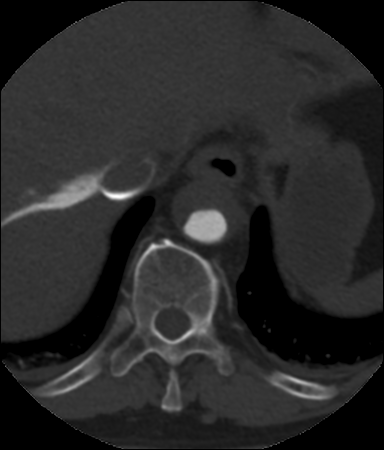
Axial CT angiography image of the aorta.
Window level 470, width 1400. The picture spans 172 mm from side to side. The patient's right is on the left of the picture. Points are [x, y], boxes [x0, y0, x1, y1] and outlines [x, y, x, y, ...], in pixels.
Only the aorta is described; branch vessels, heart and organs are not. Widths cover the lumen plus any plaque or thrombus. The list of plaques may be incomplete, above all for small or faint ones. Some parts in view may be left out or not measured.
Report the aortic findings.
[{"segment": "aorta", "location": "[173, 179, 243, 242]", "finding": "dissection", "size": "measuring 33 by 29 mm", "true lumen": "outline [208, 209, 218, 210, 224, 216, 227, 225, 224, 234, 213, 242, 192, 239, 183, 230, 188, 217, 197, 210], on the posterior side, near 690 HU", "false lumen": "[208, 194], on the anterior side, about 50 HU"}]